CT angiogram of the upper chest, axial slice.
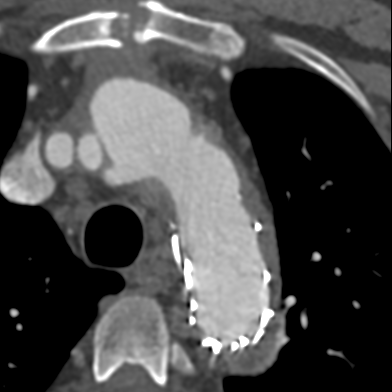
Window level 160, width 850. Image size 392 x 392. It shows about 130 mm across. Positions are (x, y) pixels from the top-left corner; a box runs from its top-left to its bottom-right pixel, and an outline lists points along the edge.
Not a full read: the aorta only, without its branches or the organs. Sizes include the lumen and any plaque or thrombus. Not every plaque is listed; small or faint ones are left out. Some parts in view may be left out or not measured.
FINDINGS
Aortic arch outline (114, 78) (155, 86) (189, 112) (210, 118) (252, 176) (272, 225) (278, 302) (272, 342) (264, 360) (248, 372) (227, 366) (197, 328) (197, 306) (185, 292) (193, 265) (179, 242) (177, 215) (155, 205) (141, 183) (110, 183) (104, 177) (94, 147) (90, 102) (96, 90): not aneurysmal, dissected or narrowed, seen along its length, about 32 mm in width. Patent lumen: outline (114, 78) (174, 96) (192, 133) (230, 158) (232, 203) (249, 216) (264, 261) (256, 277) (268, 287) (256, 333) (240, 328) (226, 341) (197, 324) (203, 304) (191, 290) (193, 259) (171, 191) (155, 177) (104, 177) (112, 160) (94, 147) (90, 102). Non-calcified plaque or thrombus: outline (147, 178) (160, 181) (151, 192) (163, 187) (170, 191) (174, 209) (159, 207) (148, 198) (149, 192) (144, 188); outline (269, 321) (274, 322) (272, 342) (258, 366) (242, 372) (227, 366) (218, 357) (222, 347) (246, 351) (249, 343) (256, 345); outline (200, 116) (216, 124) (222, 139) (246, 166) (258, 190) (272, 225) (278, 257) (278, 293) (274, 297) (269, 296) (269, 271) (257, 243) (261, 223) (252, 219) (243, 207) (237, 170) (220, 147) (205, 139) (207, 132) (199, 126).
IMPRESSION
No aneurysm, dissection or stenosis here. Atherosclerosis, with non-calcified plaque or thrombus.